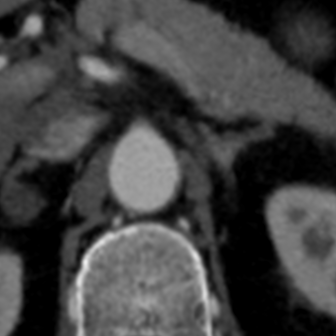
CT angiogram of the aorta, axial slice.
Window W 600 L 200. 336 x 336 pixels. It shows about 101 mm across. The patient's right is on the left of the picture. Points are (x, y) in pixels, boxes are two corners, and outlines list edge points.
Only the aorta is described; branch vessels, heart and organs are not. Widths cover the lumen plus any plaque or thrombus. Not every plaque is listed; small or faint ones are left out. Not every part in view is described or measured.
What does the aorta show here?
Aorta (110, 129)-(175, 210): not aneurysmal, dissected or narrowed, measuring 24 by 20 mm. Contrast-filled lumen: about 270 HU.